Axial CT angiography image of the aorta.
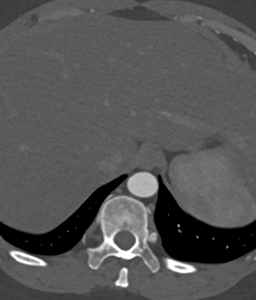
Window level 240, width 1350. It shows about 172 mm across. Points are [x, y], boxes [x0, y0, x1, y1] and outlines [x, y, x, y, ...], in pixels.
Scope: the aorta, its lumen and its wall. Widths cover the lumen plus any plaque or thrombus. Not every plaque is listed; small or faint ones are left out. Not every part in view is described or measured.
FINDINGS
Aorta [128, 173, 156, 195]: unremarkable, short axis about 15 mm (oblique cut).
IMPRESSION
Normal aorta here.